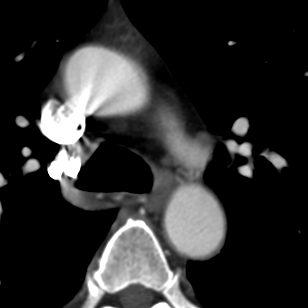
CT angiogram of the chest, axial slice.
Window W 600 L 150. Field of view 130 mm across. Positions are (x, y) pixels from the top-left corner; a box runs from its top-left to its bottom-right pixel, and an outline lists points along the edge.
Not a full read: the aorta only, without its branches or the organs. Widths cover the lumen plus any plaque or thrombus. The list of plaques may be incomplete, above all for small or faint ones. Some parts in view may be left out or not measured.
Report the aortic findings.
Ascending aorta (67, 44)-(145, 113): no aneurysm, dissection or stenosis, about 30 mm wide, cut at a slant. Lumen: about 340 HU.
Descending aorta (167, 187)-(221, 254): not aneurysmal, dissected or narrowed, about 23 mm wide, cut at a slant. Lumen: near 280 HU.